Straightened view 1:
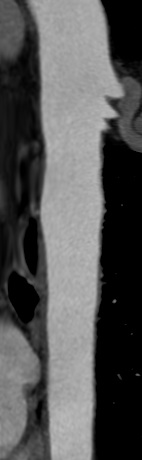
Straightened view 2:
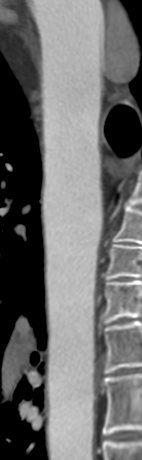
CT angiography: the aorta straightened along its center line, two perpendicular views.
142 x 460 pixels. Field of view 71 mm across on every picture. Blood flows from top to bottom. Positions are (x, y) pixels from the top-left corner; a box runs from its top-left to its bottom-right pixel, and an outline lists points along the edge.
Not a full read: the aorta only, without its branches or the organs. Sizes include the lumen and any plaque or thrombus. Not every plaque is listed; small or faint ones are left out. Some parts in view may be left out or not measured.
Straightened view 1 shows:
Aorta from the ascending part to the descending thoracic part: outline (31, 0) (97, 0) (105, 29) (108, 63) (120, 87) (118, 96) (106, 94) (104, 97) (110, 109) (102, 120) (105, 125) (99, 131) (97, 176) (101, 210) (91, 331) (89, 459) (53, 459) (51, 452) (50, 292) (42, 222) (48, 155) (42, 115) (41, 33)
- finding: no aneurysm, dissection or stenosis
- size: up to about 34 mm wide on this picture
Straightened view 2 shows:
Aorta from the ascending part to the descending thoracic part: (34, 0)-(102, 459)
- finding: single lumen, without aneurysm or stenosis
- size: up to about 30 mm wide on this picture
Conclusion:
No aneurysm, dissection or stenosis here.